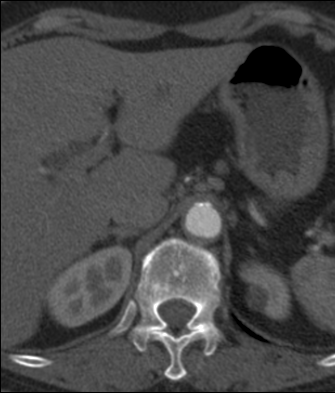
Axial CT angiography image of the abdomen.
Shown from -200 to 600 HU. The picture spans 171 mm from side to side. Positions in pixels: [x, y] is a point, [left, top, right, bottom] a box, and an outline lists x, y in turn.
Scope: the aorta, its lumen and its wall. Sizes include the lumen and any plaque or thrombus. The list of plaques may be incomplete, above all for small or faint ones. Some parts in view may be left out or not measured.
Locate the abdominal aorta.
[183, 200, 219, 239].
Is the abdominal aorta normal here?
Not aneurysmal, dissected or narrowed.
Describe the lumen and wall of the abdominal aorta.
Patent lumen: near 320 HU. Calcified plaque: [201, 204], along the anterior wall.
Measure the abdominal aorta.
Measuring 20 by 18 mm.